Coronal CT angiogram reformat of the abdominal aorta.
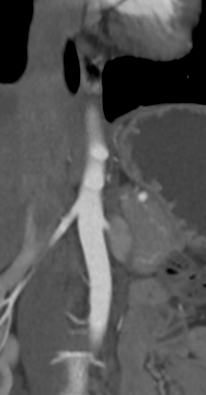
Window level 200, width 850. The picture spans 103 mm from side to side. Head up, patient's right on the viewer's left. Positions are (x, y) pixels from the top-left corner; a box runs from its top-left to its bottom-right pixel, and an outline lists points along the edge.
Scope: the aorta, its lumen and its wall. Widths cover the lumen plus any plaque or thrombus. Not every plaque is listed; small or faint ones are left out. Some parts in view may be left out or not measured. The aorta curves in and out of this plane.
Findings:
Abdominal aorta outline (92, 145) (101, 145) (106, 151) (106, 155) (100, 161) (102, 185) (97, 192) (98, 205) (105, 222) (100, 232) (110, 284) (108, 307) (101, 332) (94, 332) (91, 325) (91, 277) (80, 233) (79, 213) (73, 210) (82, 195): normal, up to about 12 mm wide on this picture.
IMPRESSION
Normal aorta here.